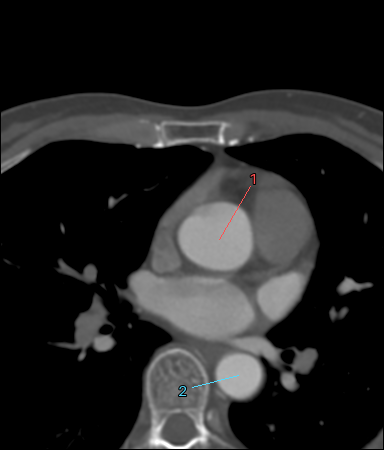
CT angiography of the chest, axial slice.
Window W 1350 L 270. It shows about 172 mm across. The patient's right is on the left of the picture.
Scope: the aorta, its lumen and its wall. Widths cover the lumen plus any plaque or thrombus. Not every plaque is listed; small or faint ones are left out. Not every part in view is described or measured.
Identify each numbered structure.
1. Contrast-filled lumen of the proximal ascending aorta.
2. Contrast-filled lumen of the descending aorta.
Normal aorta here.